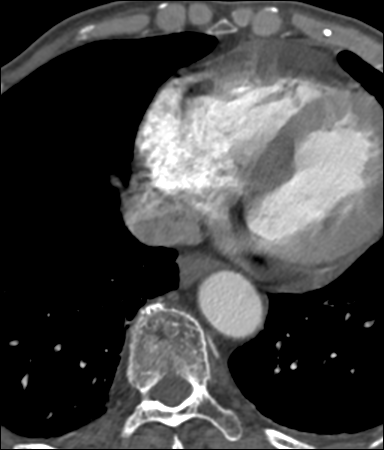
Axial CT angiography image of the chest.
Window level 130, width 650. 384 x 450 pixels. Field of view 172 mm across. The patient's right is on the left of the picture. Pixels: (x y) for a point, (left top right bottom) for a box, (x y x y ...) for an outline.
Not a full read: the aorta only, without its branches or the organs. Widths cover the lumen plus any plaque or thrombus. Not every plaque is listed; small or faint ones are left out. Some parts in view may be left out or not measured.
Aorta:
Descending thoracic aorta (201 273 260 335): single lumen, without aneurysm or stenosis, about 24 mm wide, cut at a slant.
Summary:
No aneurysm, dissection or stenosis here.